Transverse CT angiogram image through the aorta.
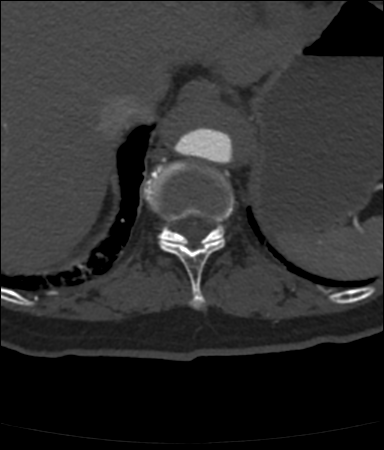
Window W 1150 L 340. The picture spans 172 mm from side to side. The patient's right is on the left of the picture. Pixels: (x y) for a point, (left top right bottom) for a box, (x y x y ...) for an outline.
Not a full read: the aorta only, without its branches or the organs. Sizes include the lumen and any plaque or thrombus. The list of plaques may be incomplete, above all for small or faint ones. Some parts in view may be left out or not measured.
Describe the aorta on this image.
[{"segment": "aorta", "location": "outline (197 81 212 86 224 104 240 111 248 120 255 136 255 148 245 161 217 162 195 155 183 155 164 139 161 131 162 120 177 105 182 91)", "finding": "dissection, with two lumens", "size": "short axis about 32 mm (oblique cut)", "true lumen": "outline (198 128 213 129 227 134 231 141 231 160 217 162 195 155 183 155 174 149 176 144 186 140 183 138 184 134), along the posterior wall, about 530 HU", "false lumen": "(221 117), about 90 HU"}]